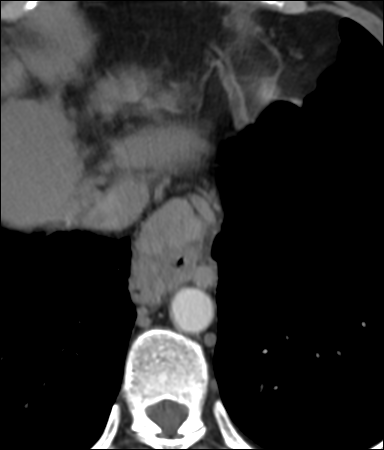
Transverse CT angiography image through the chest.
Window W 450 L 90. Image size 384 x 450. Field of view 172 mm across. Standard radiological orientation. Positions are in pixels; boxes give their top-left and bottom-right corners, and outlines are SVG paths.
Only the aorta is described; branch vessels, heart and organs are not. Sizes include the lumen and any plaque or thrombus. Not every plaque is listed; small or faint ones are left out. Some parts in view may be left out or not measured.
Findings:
Descending thoracic aorta outline M181 290H199L209 300L210 319L199 330L183 329L173 320L171 303Z: single lumen, without aneurysm or stenosis, measuring 19 by 18 mm. Patent lumen: about 200 HU.
Conclusion:
No aneurysm, dissection or stenosis here.